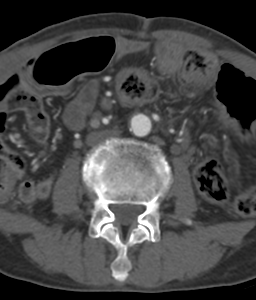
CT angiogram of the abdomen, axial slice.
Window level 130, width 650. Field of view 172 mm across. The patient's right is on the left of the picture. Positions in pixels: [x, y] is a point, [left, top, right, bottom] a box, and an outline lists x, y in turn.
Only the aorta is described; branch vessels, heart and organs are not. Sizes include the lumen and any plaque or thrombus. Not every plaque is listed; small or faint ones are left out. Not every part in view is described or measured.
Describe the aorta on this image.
[{"segment": "abdominal aorta", "location": "outline [138, 115, 145, 116, 149, 121, 149, 129, 143, 135, 138, 135, 132, 130, 132, 119]", "finding": "no aneurysm, dissection or stenosis", "size": "14 x 12 mm"}]